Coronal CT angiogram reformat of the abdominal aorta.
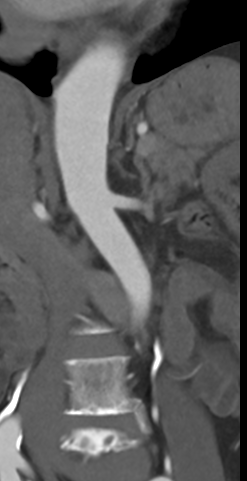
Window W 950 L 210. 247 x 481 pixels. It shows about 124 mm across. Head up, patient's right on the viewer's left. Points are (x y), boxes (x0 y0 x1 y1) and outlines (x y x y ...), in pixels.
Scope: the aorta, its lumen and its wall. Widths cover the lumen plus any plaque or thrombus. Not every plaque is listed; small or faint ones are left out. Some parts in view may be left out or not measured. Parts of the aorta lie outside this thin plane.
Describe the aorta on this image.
Aorta from the diaphragm to the abdominal part outline (98 46 116 48 123 62 108 116 105 183 109 191 116 195 116 205 113 208 115 214 134 243 149 276 148 306 143 316 134 315 134 306 120 278 69 204 55 148 57 145 55 141 55 91 75 64): mildly dilated in the abdominal part, up to about 28 mm wide on this picture.